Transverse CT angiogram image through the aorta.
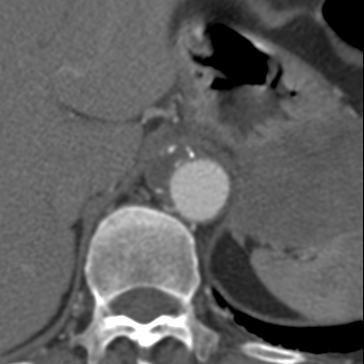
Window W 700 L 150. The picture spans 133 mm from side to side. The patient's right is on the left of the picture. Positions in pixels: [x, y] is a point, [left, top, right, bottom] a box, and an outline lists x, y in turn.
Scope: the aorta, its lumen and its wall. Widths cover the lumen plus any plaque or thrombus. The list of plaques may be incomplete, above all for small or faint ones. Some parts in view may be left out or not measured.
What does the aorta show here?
Aorta: [147, 140, 229, 220]
- finding: dissected segment
- size: measuring 33 by 23 mm
- true lumen: outline [198, 159, 215, 162, 225, 172, 229, 190, 223, 205, 210, 218, 190, 220, 174, 208, 170, 182, 178, 165], along the left posterior wall, about 260 HU
- non-calcified wall material: [160, 171], on the right side, near 30 HU